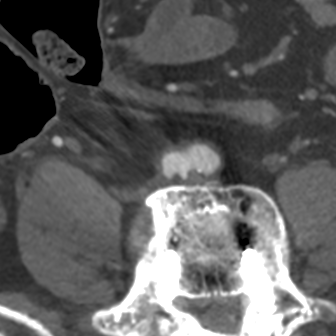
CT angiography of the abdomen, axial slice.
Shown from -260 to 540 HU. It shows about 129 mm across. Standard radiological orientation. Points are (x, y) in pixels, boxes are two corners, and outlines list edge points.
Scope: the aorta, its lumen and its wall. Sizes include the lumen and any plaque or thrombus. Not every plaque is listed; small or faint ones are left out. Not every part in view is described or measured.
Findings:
Abdominal aorta (160, 136)-(222, 186): wall thickening from plaque or thrombus, without a tight stenosis, 24 x 20 mm. Contrast-filled lumen: outline (194, 145) (204, 145) (218, 157) (213, 170) (204, 172) (195, 162) (185, 177) (178, 172) (166, 176) (162, 165) (165, 154) (183, 152) (183, 156) (187, 157) (188, 149), 45% of the cross-section. Non-calcified wall material: outline (185, 136) (204, 138) (211, 145) (194, 144) (187, 151) (164, 152) (174, 140), along the anterior wall; outline (219, 163) (222, 164) (220, 175) (211, 186) (169, 184) (166, 181) (174, 173) (185, 178) (190, 170) (211, 173), on the posterior side.
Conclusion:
Wall thickening (plaque or thrombus) of the abdominal aorta.